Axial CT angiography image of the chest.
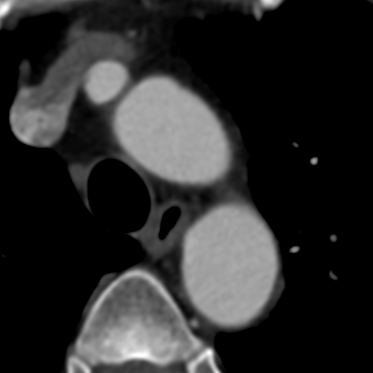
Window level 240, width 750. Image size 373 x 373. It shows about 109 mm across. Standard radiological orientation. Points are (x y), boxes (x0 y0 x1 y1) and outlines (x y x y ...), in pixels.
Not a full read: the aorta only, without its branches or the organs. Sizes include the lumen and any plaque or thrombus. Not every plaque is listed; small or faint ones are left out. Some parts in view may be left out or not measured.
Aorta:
Ascending aorta (88 73 228 183): single lumen, without aneurysm or stenosis, seen along its length, about 25 mm in width. Patent lumen: about 350 HU.
Descending aorta (183 207 276 323): no aneurysm, dissection or stenosis, short axis about 27 mm (oblique cut). Patent lumen: near 340 HU.
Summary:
No aneurysm, dissection or stenosis here.